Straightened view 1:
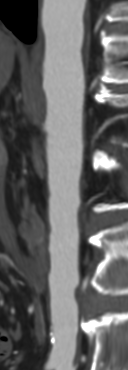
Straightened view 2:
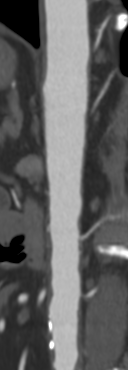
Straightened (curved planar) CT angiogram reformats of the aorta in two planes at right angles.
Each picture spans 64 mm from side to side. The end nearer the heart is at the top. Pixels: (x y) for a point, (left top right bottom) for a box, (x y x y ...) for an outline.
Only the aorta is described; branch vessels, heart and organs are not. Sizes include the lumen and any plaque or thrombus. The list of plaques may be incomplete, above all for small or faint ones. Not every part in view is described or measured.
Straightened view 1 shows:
Aorta from the descending thoracic part to the abdominal part (37 0 91 369): no aneurysm, dissection or stenosis, up to about 24 mm wide on this picture. Non-calcified wall material: (41 41); (78 352); (85 48).
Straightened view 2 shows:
Aorta from the descending thoracic part to the abdominal part (37 0 94 369): no aneurysm, dissection or stenosis, greatest width here about 24 mm. Non-calcified wall material: (43 26); (47 268). Wall calcification: (51 345).
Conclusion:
No aneurysm, dissection or stenosis here. Atherosclerosis, with calcified plaque and non-calcified plaque or thrombus.